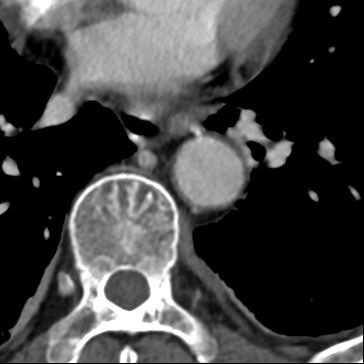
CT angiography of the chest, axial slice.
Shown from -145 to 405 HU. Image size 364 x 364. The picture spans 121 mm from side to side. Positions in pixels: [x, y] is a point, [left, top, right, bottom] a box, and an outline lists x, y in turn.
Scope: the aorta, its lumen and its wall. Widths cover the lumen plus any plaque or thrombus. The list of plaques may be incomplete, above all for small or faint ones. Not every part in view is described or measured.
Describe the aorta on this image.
Descending aorta: [176, 137, 242, 203]
- finding: not aneurysmal, dissected or narrowed
- size: about 22 mm across
- patent lumen: about 200 HU